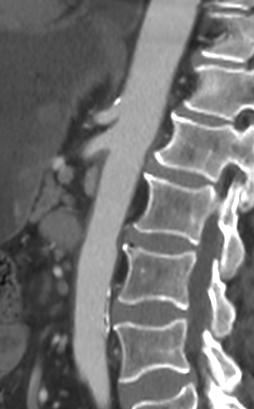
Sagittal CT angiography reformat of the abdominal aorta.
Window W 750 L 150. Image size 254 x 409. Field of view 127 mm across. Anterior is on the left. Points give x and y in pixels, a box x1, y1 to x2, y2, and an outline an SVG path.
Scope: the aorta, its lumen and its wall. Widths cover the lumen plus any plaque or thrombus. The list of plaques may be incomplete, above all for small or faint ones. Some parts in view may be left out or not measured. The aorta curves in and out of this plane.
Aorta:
Aorta from the descending thoracic part to the abdominal part outline M152 0L200 1L173 68L157 129L144 152L115 238V257L109 280L110 334L103 341L107 386H91L81 374L74 344L80 255L110 153L107 149L109 133L118 121L112 113L114 100L127 88Z: single lumen, without aneurysm or stenosis, up to about 22 mm wide on this picture. Wall calcification: (x=117, y=101).
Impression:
No aneurysm, dissection or stenosis here. Atherosclerosis, with calcified plaque.